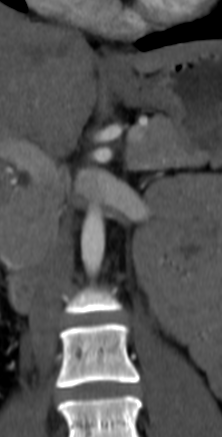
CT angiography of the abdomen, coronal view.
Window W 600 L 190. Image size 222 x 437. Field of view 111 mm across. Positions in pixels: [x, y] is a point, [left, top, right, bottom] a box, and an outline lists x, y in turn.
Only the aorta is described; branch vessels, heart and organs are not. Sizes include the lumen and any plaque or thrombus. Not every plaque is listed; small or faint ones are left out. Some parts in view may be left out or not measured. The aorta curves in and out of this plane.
Findings:
Abdominal aorta [83, 210, 103, 269]: unremarkable, greatest width here about 10 mm.
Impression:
Normal aorta here.